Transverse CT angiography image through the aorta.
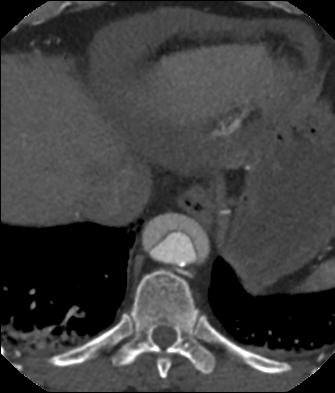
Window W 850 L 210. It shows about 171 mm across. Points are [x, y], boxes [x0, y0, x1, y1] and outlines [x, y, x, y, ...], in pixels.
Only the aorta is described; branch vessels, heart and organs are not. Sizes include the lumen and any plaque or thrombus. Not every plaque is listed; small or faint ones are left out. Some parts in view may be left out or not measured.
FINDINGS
Aorta [144, 215, 207, 266]: dissected, with a true and a false lumen, short axis about 26 mm (oblique cut). True lumen: [176, 247], along the posterior wall, near 370 HU. False lumen: outline [165, 215, 184, 216, 186, 220, 189, 219, 201, 230, 207, 241, 206, 253, 202, 257, 198, 255, 196, 238, 184, 227, 180, 228, 178, 223, 175, 228, 168, 228, 162, 233, 159, 239, 147, 249, 145, 247, 144, 232, 155, 219], along the anterior wall, about 210 HU. Wall calcification: [182, 264], on the posterior side.
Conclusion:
Dissection of the aorta. Aortic wall calcification.